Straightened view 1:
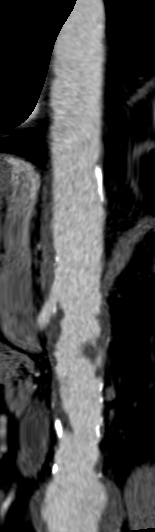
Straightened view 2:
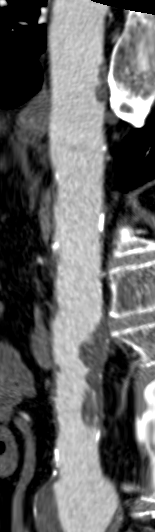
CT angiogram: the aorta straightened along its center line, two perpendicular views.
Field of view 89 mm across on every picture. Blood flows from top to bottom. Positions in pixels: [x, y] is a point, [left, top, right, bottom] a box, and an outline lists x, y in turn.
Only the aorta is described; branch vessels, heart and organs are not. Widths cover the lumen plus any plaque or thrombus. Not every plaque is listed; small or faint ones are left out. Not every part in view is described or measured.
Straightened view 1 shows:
Aorta from the descending thoracic part to the abdominal part: [47, 0, 106, 301]
- finding: mild dilatation near the diaphragm and in the abdominal part
- size: up to about 30 mm wide on this picture
- non-calcified plaque or thrombus: [53, 75]; [54, 58]
- calcified plaque: [99, 174]
Abdominal aorta: [31, 295, 124, 531]
- finding: aneurysmal dilatation
- size: only partly in this plane
- patent lumen: [74, 500]
- non-calcified plaque or thrombus: outline [57, 302, 62, 308, 64, 316, 60, 322, 61, 333, 59, 340, 55, 344, 56, 349, 53, 352, 56, 363, 53, 364, 50, 362, 51, 358, 47, 352, 49, 350, 46, 348, 50, 343, 47, 333, 50, 330, 53, 313, 57, 309]; outline [101, 300, 108, 307, 105, 314, 108, 327, 105, 330, 110, 332, 107, 342, 110, 347, 104, 351, 104, 360, 101, 360, 99, 353, 93, 364, 82, 353, 82, 345, 87, 340, 94, 344, 100, 334, 101, 328, 95, 316, 100, 312]; outline [99, 457, 101, 463, 97, 468, 103, 471, 108, 480, 111, 480, 121, 498, 121, 512, 124, 515, 117, 525, 117, 531, 97, 531, 97, 522, 107, 500, 104, 486, 98, 480, 102, 474, 100, 472, 96, 473, 93, 468]
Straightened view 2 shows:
Aorta from the descending thoracic part to the abdominal part: [47, 0, 107, 301]
- finding: wider than usual
- size: greatest width here about 31 mm
- non-calcified plaque or thrombus: [56, 193]; [101, 93]
- calcified plaque: [101, 219]; [101, 225]
Abdominal aorta: [33, 295, 120, 531]
- finding: aneurysmal
- size: cut off-center by this plane
- patent lumen: [85, 500]
- non-calcified plaque or thrombus: [46, 512]; [92, 353]
- calcified plaque: [56, 452]
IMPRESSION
Mild dilatation of the descending aorta and abdominal aorta. Aneurysm of the abdominal aorta. Calcified and non-calcified wall material.